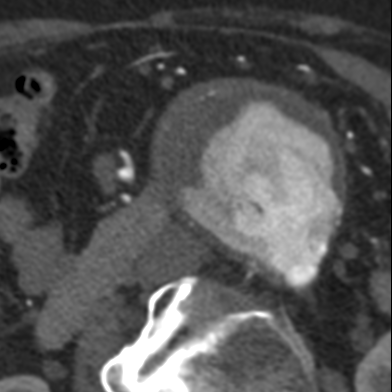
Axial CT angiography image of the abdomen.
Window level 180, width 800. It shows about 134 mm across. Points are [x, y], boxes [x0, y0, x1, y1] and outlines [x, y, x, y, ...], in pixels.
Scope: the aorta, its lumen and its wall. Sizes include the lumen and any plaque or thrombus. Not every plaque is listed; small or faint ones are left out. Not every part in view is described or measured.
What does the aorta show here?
Abdominal aorta [153, 80, 342, 287]: aneurysmal dilatation, short axis about 58 mm (oblique cut). Patent lumen: outline [250, 104, 272, 105, 328, 147, 332, 162, 328, 180, 338, 206, 317, 274, 302, 287, 293, 287, 255, 255, 226, 244, 188, 212, 186, 190, 206, 188, 202, 165, 210, 141], on the left posterior side, near 300 HU. Non-calcified wall material: [180, 149], along the right anterior wall; [243, 258], on the posterior side; [335, 181], on the left side.